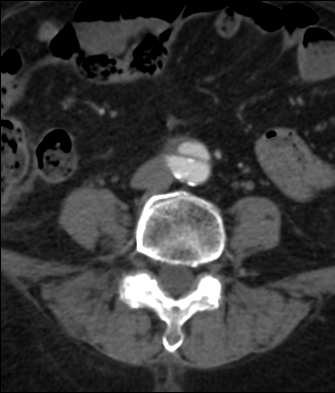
Transverse CT angiogram image through the abdomen.
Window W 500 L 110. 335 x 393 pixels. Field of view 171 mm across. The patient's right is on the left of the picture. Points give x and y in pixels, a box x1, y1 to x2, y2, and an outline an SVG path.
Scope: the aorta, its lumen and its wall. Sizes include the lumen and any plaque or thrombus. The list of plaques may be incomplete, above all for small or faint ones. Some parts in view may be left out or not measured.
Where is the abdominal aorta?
Outline M175 138L198 140L205 148L209 173L203 181L189 185L173 176L172 171L166 165L164 149Z.
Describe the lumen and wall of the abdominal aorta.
True lumen: outline M171 155L202 161L209 167V173L203 181L187 182L183 173L174 174L167 166L166 157Z, on the posterior side. False lumen: outline M187 142L203 145L207 152L206 162L198 159L197 156L178 151V147Z, on the left anterior side, about 210 HU. Non-calcified wall material: outline M175 138H190L192 141L182 142L177 147L178 155H165L166 145Z, on the right anterior side. Calcified plaque: (x=178, y=176), along the right posterior wall; (x=191, y=183), along the posterior wall.
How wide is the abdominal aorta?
Short axis about 21 mm (oblique cut).
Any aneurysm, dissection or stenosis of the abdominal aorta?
Dissected, with a true and a false lumen.